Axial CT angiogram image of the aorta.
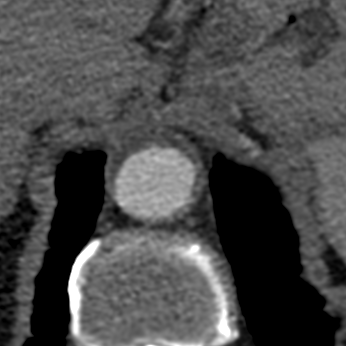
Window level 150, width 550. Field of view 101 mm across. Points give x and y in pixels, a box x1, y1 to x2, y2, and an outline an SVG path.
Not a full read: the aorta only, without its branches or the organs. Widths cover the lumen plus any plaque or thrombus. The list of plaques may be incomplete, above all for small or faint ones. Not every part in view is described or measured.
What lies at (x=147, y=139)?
Non-calcified wall material in the aorta.
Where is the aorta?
x1=108 y1=127 x2=201 y2=220.
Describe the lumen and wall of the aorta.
Patent lumen: outline M150 148L176 150L194 171L188 202L169 216H136L124 208L116 191L115 181L124 162Z, about 210 HU. Non-calcified wall material: outline M145 127L174 132L195 149L201 164L197 197H191L196 173L193 164L171 147H150L131 154L123 162L114 186L108 185V171L117 146L129 134Z, on the anterior side.
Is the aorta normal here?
Wider than usual; no dissection or stenosis.
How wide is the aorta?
Measuring 28 by 27 mm.